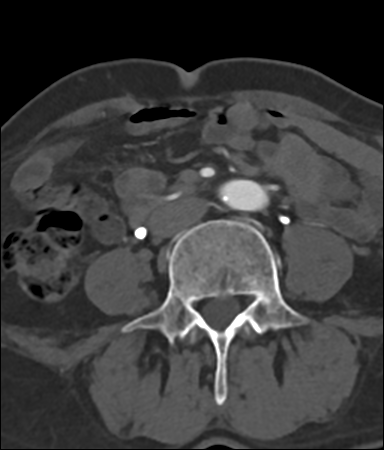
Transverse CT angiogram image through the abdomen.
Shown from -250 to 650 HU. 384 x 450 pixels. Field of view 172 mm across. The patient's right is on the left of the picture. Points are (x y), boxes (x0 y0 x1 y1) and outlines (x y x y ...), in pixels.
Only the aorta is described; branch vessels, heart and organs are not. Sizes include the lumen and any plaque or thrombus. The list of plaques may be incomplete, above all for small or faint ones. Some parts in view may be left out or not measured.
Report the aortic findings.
[{"segment": "abdominal aorta", "location": "(222 180 266 209)", "finding": "not aneurysmal, dissected or narrowed", "size": "about 13 mm wide, cut at a slant", "calcified plaque": "(225 198), along the right wall"}]